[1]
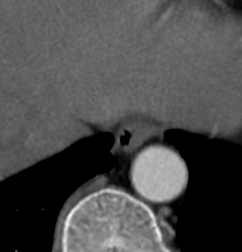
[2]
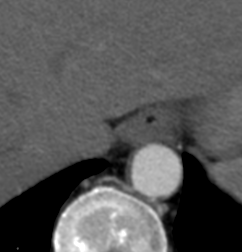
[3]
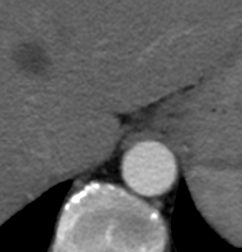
Axial CT angiography series of the aorta from top to bottom.
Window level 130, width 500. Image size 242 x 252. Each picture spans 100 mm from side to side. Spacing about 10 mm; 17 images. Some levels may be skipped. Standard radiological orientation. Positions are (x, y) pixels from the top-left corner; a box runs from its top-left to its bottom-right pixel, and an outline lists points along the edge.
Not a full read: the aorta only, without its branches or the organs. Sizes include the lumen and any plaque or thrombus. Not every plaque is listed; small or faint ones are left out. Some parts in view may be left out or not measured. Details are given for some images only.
Image 3. Aorta outline (142, 141) (161, 143) (174, 163) (171, 184) (155, 195) (140, 194) (122, 178) (122, 157) (135, 143): not aneurysmal, dissected or narrowed, about 22 mm across.
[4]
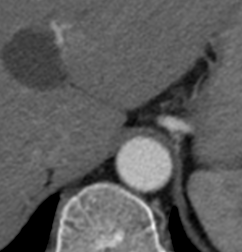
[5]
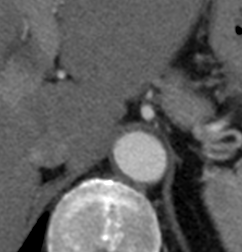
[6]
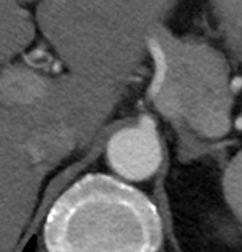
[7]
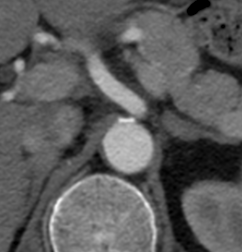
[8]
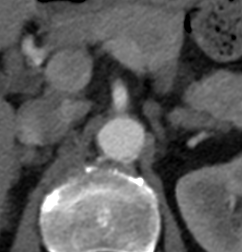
Image 4. Aorta outline (136, 137) (158, 140) (171, 156) (168, 177) (149, 191) (133, 189) (122, 179) (117, 169) (118, 152) (128, 140): no aneurysm, dissection or stenosis, diameter about 23 mm.
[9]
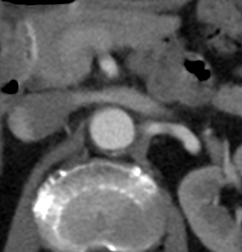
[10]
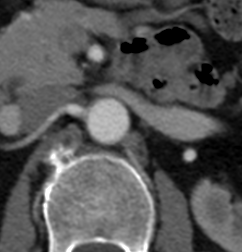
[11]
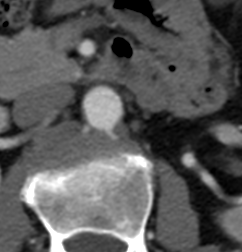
Image 10. Abdominal aorta outline (107, 99) (114, 99) (124, 109) (127, 117) (124, 134) (117, 140) (99, 140) (88, 126) (89, 109): not aneurysmal, dissected or narrowed, about 17 mm across.
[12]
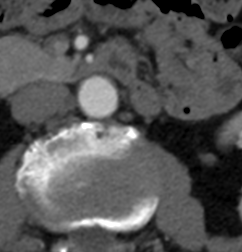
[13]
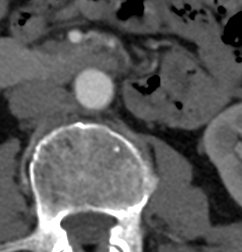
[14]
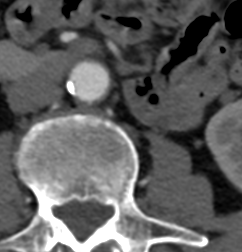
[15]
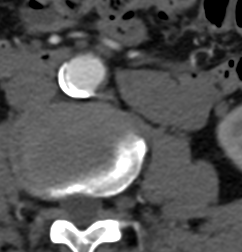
Image 15. Abdominal aorta outline (79, 56) (94, 57) (104, 69) (106, 80) (98, 95) (70, 95) (60, 83) (62, 65): not aneurysmal, dissected or narrowed, 20 x 17 mm. Lumen: (85, 72). Non-calcified plaque or thrombus: (99, 87), along the left wall. Wall calcification: (63, 86), along the right posterior wall.
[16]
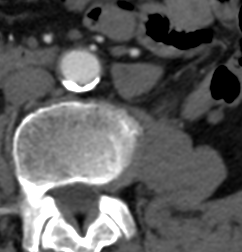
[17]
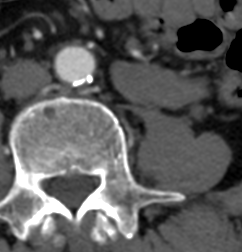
Image 17. Abdominal aorta outline (66, 48) (82, 48) (90, 54) (95, 72) (88, 84) (68, 87) (55, 74) (55, 61): no aneurysm, dissection or stenosis, diameter about 17 mm. Lumen: (74, 63). Wall calcification: (89, 79), on the left posterior side.
Summary:
No aneurysm, dissection or stenosis on these images. Atherosclerosis, with calcified plaque and non-calcified plaque or thrombus.